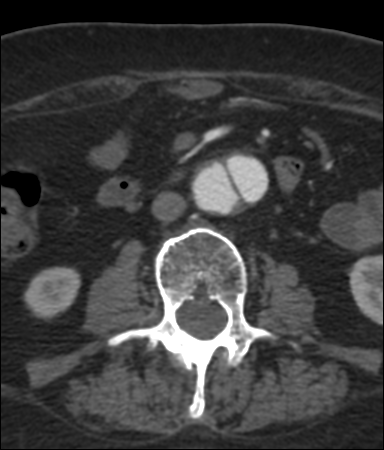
Axial CT angiogram image of the abdomen.
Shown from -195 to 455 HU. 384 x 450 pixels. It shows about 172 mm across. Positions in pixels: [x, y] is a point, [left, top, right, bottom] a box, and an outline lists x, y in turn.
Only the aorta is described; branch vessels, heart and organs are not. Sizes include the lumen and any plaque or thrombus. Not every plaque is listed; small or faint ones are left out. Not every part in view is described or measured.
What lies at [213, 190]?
False lumen of the abdominal aorta.
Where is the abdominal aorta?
[194, 156, 266, 212].
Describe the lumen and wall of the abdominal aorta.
True lumen: [249, 177], on the left side. False lumen: outline [214, 164, 222, 166, 231, 189, 237, 196, 227, 212, 204, 209, 195, 198, 195, 180], along the right wall, near 280 HU.
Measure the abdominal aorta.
34 x 22 mm.
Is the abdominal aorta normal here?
Dissection.